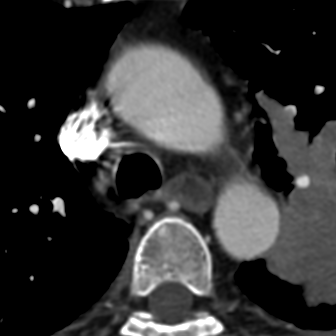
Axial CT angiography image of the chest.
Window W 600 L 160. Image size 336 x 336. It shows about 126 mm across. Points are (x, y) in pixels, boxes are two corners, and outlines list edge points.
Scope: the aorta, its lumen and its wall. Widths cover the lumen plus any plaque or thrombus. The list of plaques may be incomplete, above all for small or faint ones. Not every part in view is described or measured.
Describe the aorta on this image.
[{"segment": "ascending aorta", "location": "outline (143, 49) (178, 56) (213, 94) (219, 105) (219, 135) (204, 149) (179, 149) (157, 141) (117, 110) (121, 91) (109, 84) (110, 73) (126, 55)", "finding": "not aneurysmal, dissected or narrowed", "size": "short axis about 30 mm (oblique cut)"},
{"segment": "descending thoracic aorta", "location": "outline (236, 187) (249, 187) (271, 202) (278, 213) (278, 229) (272, 242) (254, 254) (236, 254) (218, 234) (218, 207) (223, 197)", "finding": "not aneurysmal, dissected or narrowed", "size": "measuring 26 by 23 mm", "lumen": "about 230 HU"}]